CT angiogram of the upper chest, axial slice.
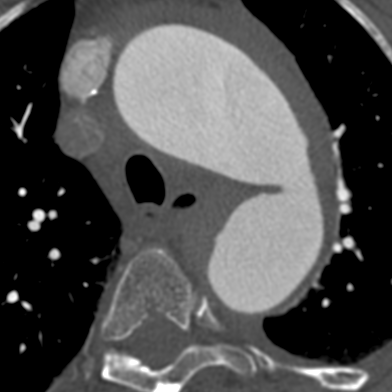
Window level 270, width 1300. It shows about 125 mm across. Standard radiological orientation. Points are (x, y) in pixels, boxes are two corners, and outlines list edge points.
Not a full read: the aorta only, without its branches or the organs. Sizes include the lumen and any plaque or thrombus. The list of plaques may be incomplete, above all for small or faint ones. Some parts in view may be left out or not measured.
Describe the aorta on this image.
[{"segment": "aortic arch", "location": "outline (152, 24) (190, 24) (240, 47) (279, 86) (306, 132) (310, 167) (327, 207) (323, 245) (300, 285) (266, 313) (244, 315) (228, 309) (204, 277) (215, 234) (255, 189) (146, 147) (116, 113) (112, 75) (118, 52)", "finding": "partly aneurysmal", "size": "seen along its length, about 41 mm in width"}]